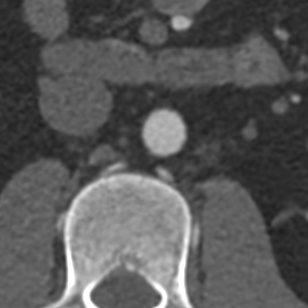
Axial CT angiography image of the abdomen.
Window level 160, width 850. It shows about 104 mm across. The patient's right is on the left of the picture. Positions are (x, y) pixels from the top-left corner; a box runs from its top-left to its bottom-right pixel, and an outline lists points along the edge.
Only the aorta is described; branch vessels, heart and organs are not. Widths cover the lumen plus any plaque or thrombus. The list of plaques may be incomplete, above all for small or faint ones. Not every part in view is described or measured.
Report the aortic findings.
Abdominal aorta (145, 110)-(183, 153): unremarkable, measuring 15 by 13 mm.